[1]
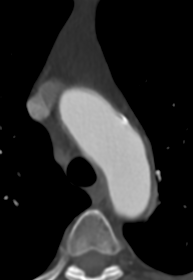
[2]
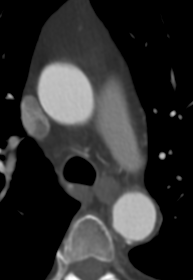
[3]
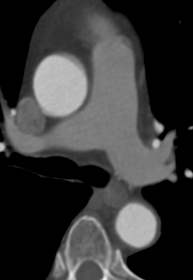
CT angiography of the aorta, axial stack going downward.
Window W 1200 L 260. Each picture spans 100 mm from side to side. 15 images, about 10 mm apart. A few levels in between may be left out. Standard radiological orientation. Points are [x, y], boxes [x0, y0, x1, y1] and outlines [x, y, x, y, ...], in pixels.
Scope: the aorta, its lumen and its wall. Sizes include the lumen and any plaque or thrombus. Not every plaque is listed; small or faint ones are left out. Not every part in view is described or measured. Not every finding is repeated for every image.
Image 1. Aortic arch outline [73, 88, 89, 89, 101, 95, 115, 111, 121, 113, 129, 121, 134, 130, 142, 134, 142, 143, 149, 165, 150, 195, 146, 207, 137, 216, 120, 215, 115, 211, 102, 169, 82, 152, 70, 134, 65, 134, 60, 129, 60, 97, 66, 90]: not aneurysmal, dissected or narrowed, seen along its length, about 28 mm in width. Wall calcification: [124, 120].
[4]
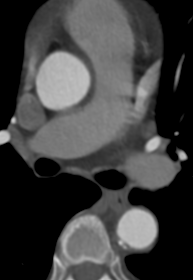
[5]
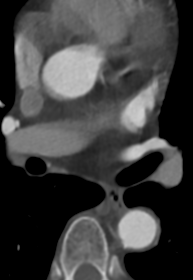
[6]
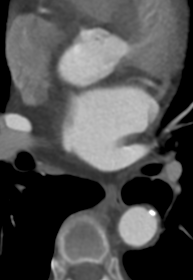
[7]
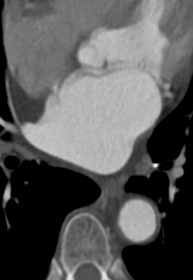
Image 5. Proximal ascending aorta [42, 45, 103, 98]: single lumen, without aneurysm or stenosis, about 25 mm wide, cut at a slant. Descending aorta [117, 211, 157, 248]: not aneurysmal, dissected or narrowed, 21 x 20 mm.
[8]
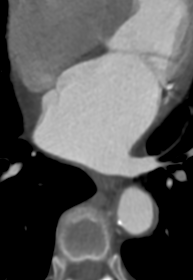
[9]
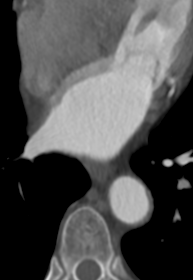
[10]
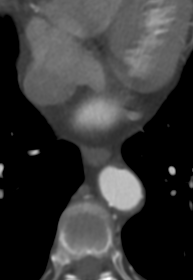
Image 8. Descending aorta [115, 187, 153, 233]: single lumen, without aneurysm or stenosis, 24 x 20 mm. Wall calcification: [119, 222], along the right posterior wall.
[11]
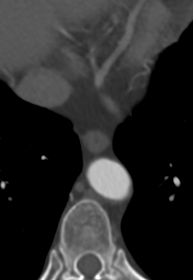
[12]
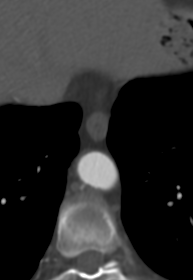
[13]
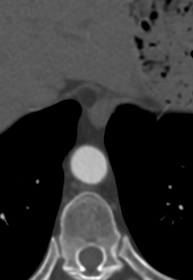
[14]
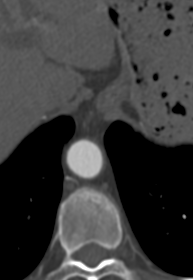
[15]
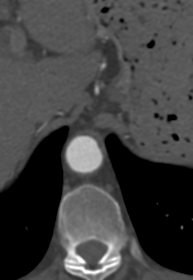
Image 13. Descending aorta [71, 146, 106, 184]: single lumen, without aneurysm or stenosis, diameter about 19 mm.
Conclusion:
No aneurysm, dissection or stenosis on these images. Atherosclerosis, with aortic wall calcification.